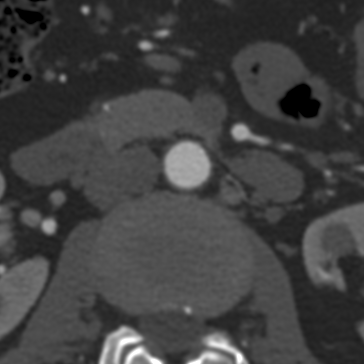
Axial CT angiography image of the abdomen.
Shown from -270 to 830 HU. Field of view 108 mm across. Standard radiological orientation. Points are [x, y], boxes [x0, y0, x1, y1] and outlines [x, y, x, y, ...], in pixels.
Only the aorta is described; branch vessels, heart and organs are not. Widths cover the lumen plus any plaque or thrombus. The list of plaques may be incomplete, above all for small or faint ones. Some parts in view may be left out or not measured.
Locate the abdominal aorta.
Outline [179, 141, 197, 143, 209, 157, 209, 176, 200, 185, 176, 187, 167, 178, 165, 155].
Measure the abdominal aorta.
14 x 13 mm.
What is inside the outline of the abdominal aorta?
Contrast-filled lumen: about 440 HU.
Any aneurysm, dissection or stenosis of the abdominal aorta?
No aneurysm, dissection or stenosis.